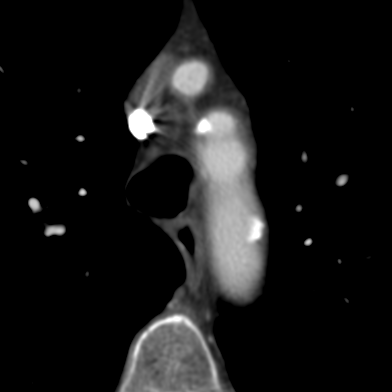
Axial CT angiography image of the upper chest.
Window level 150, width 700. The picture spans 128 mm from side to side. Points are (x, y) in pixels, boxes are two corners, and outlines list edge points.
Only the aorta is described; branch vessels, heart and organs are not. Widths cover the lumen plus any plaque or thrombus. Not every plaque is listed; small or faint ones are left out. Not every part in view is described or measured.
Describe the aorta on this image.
Aortic arch (194, 104)-(265, 300): no aneurysm, dissection or stenosis, seen along its length, about 18 mm in width. Patent lumen: outline (218, 112) (234, 122) (234, 137) (245, 152) (239, 181) (251, 197) (249, 238) (258, 262) (240, 292) (221, 279) (211, 234) (211, 180) (200, 174) (205, 168) (200, 146) (208, 134) (227, 129) (215, 119), near 290 HU. Non-calcified wall material: (199, 140); (242, 131); (254, 286). Wall calcification: (203, 126); (256, 235).